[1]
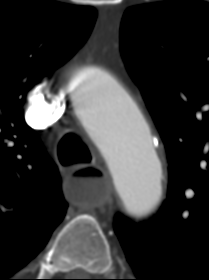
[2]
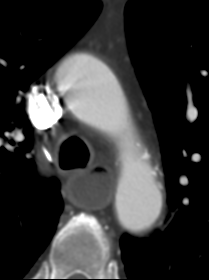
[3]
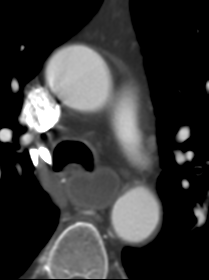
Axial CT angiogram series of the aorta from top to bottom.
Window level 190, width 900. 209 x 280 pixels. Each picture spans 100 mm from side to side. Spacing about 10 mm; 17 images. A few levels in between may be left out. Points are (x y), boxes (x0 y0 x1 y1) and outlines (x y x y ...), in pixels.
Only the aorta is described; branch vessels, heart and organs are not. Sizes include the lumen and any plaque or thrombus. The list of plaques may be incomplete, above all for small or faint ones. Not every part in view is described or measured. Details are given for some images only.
Image 3. Ascending aorta (46 47 108 109): not aneurysmal, dissected or narrowed, measuring 33 by 27 mm. Descending aorta (113 179 157 240): not aneurysmal, dissected or narrowed, short axis about 21 mm (oblique cut). Non-calcified plaque or thrombus: (138 183), along the anterior wall.
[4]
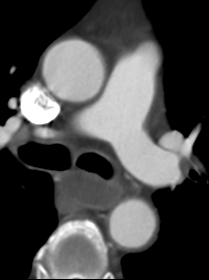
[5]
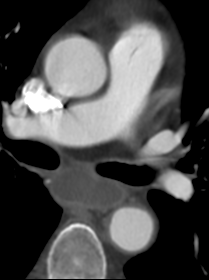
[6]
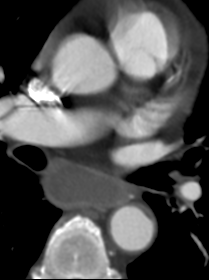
Image 6. Ascending aorta (53 37 112 92): no aneurysm, dissection or stenosis, measuring 29 by 27 mm. Descending aorta (112 203 154 248): single lumen, without aneurysm or stenosis, measuring 23 by 20 mm. Non-calcified plaque or thrombus: (145 211), on the left anterior side.
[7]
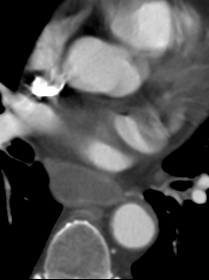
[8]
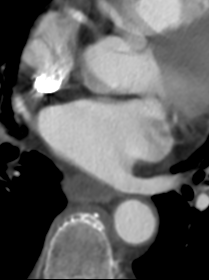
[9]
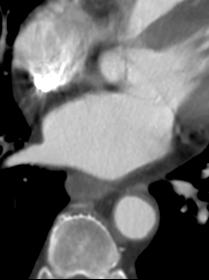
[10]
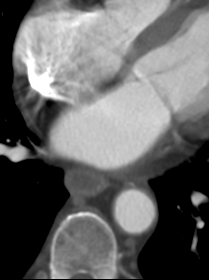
Image 8. Descending aorta (115 200 156 241): no aneurysm, dissection or stenosis, about 21 mm across. Non-calcified plaque or thrombus: (150 206), on the left anterior side.
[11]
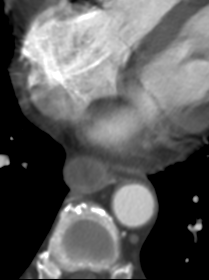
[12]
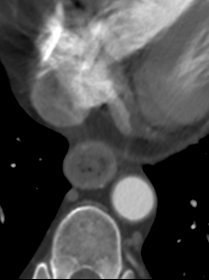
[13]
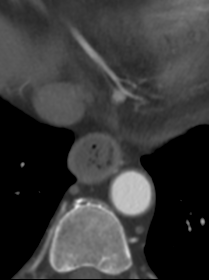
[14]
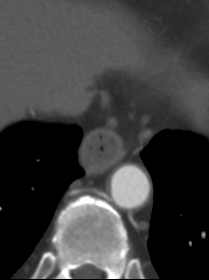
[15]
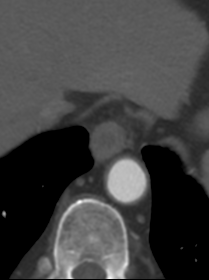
Image 14. Descending aorta (112 167 147 206): not aneurysmal, dissected or narrowed, measuring 20 by 17 mm.
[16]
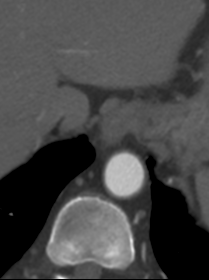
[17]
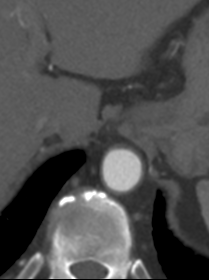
Image 16. Aorta (106 154 142 194): not aneurysmal, dissected or narrowed, diameter about 19 mm.
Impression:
No aneurysm, dissection or stenosis on these images. Atherosclerosis, with calcified plaque and non-calcified plaque or thrombus.